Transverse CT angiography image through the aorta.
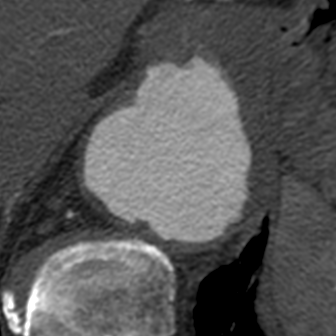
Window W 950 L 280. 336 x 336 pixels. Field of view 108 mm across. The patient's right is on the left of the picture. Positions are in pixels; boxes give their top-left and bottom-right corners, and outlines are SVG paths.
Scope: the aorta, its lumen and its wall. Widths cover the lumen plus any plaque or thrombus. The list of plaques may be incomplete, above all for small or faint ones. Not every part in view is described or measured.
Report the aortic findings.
Aorta: x1=84 y1=51 x2=276 y2=245
- finding: aneurysm
- size: about 63 mm across
- lumen: (x=168, y=152), about 370 HU
- non-calcified wall material: (x=121, y=92), along the right anterior wall; (x=141, y=230), on the right posterior side; (x=257, y=126), along the left wall